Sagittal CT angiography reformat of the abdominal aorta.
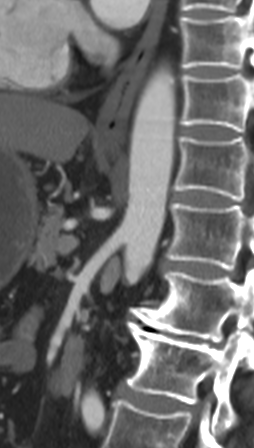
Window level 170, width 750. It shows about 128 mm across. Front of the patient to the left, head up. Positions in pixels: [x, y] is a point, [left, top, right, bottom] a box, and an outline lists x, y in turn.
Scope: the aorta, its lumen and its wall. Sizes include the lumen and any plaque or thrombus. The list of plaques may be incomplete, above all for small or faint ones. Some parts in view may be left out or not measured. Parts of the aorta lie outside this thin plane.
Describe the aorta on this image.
Aorta from the diaphragm to the abdominal part: outline [158, 76, 169, 76, 171, 79, 169, 83, 172, 96, 171, 159, 163, 212, 150, 259, 136, 277, 128, 277, 128, 244, 124, 242, 123, 237, 124, 221, 131, 202, 129, 187, 131, 185, 134, 132, 142, 100, 151, 83]
- finding: no aneurysm, dissection or stenosis
- size: greatest width here about 20 mm